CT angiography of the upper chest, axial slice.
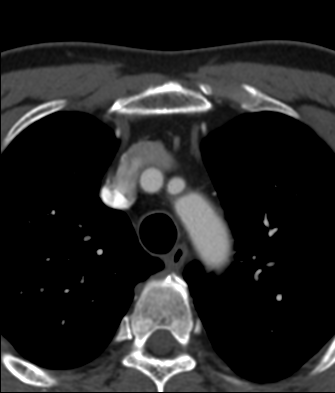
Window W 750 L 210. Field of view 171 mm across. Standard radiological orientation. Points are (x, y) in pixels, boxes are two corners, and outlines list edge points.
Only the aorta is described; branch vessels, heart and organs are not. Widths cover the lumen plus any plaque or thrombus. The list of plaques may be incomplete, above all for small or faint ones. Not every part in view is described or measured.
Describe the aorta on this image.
Aortic arch: (176, 194)-(227, 264)
- finding: not aneurysmal, dissected or narrowed
- size: cut lengthwise, about 17 mm wide